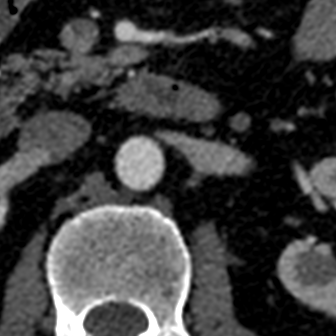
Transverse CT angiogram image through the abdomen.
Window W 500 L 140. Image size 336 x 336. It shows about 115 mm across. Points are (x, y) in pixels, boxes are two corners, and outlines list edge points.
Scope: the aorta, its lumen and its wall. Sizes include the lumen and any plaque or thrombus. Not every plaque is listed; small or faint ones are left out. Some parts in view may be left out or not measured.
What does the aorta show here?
[{"segment": "abdominal aorta", "location": "(118, 139)-(162, 187)", "finding": "normal", "size": "diameter about 16 mm", "patent lumen": "near 240 HU"}]